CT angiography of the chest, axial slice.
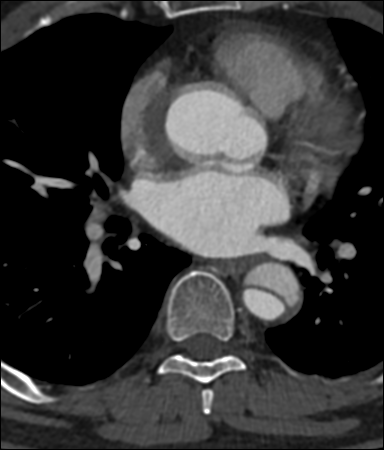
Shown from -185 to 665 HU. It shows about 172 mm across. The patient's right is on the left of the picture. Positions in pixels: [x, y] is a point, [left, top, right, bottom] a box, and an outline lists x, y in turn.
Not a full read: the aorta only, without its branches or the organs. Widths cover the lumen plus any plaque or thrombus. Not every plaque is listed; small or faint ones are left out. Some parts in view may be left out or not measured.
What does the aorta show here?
Descending thoracic aorta [243, 263, 300, 320]: dissected, with a true and a false lumen, 27 x 25 mm. True lumen: [265, 306], along the right posterior wall. False lumen: [276, 277], on the anterior side, about 320 HU. Non-calcified wall material: [289, 311], on the left posterior side.